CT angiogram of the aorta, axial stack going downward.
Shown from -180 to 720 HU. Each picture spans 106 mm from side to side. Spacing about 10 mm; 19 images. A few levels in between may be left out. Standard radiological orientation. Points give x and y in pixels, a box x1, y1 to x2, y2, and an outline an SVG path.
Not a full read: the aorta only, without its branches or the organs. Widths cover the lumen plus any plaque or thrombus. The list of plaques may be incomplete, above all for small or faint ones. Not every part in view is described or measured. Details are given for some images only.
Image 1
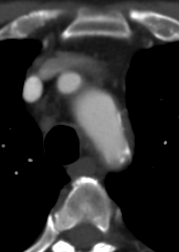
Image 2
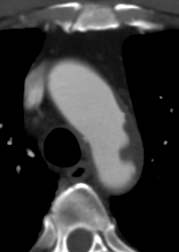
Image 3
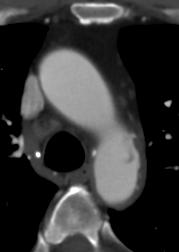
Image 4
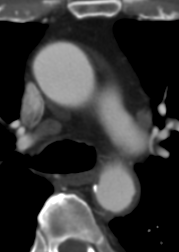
Image 4. Ascending aorta outline M58 42L70 43L82 51L92 68V94L83 103L67 105L52 100L43 92L35 77L33 63L36 56L46 46Z: borderline in width, below aneurysm size; no dissection or stenosis, about 37 mm across. Descending aorta outline M113 158L122 159L129 163L135 170L139 182V198L136 207L120 216H111L101 212L95 206L92 197V187L99 168L104 162Z: mildly dilated, diameter about 32 mm. Lumen: (x=115, y=189). Non-calcified wall material: (x=136, y=183), around most of the circumference. Calcified plaque: (x=95, y=187), on the right side.
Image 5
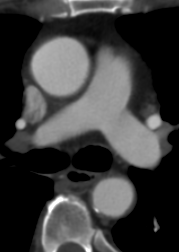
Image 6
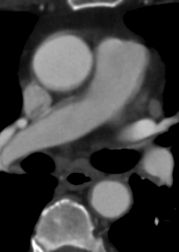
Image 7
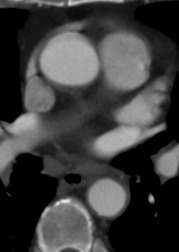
Image 5. Ascending aorta outline M57 37H68L77 41L83 47L88 60V69L84 81L75 91L66 95H55L47 92L37 82L31 68L35 52L44 43Z: single lumen, without aneurysm or stenosis, diameter about 34 mm. Descending aorta outline M105 175H119L125 178L135 191V202L131 209L119 218H105L99 215L89 202L90 189L99 178Z: no aneurysm, dissection or stenosis, about 27 mm across. Lumen: (x=113, y=196). Calcified plaque: (x=96, y=209), on the right posterior side.
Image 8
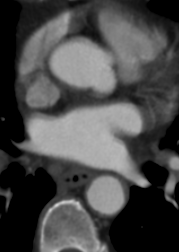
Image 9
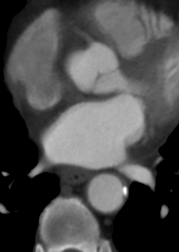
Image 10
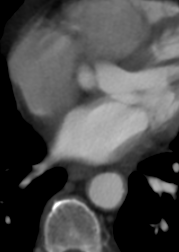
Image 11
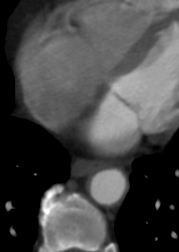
Image 10. Descending aorta outline M104 171L118 174L123 179L127 189L126 197L121 205L109 211L95 208L89 202L86 193L89 180L95 174Z: single lumen, without aneurysm or stenosis, diameter about 24 mm. Lumen: (x=106, y=190). Non-calcified wall material: (x=124, y=196), on the left side.
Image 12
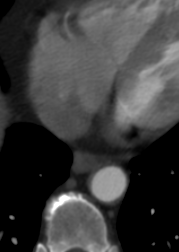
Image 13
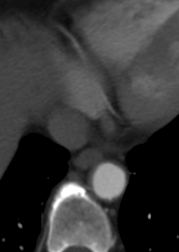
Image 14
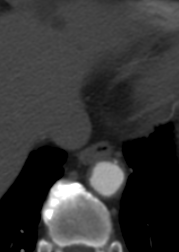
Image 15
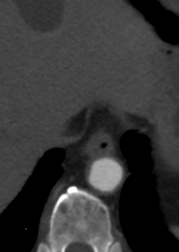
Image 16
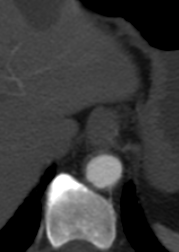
Image 12. Descending aorta outline M104 167L119 168L126 180L124 194L115 203L100 202L89 190L90 177L95 171Z: no aneurysm, dissection or stenosis, diameter about 22 mm.
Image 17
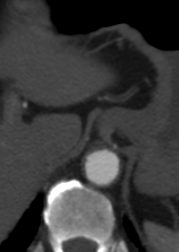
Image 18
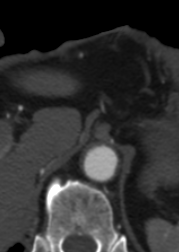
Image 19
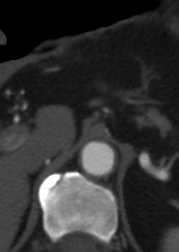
Image 18. Aorta outline M94 142L106 143L118 155L119 167L111 179L105 181L93 180L81 168V153L88 145Z: single lumen, without aneurysm or stenosis, measuring 24 by 22 mm. Lumen: (x=100, y=163). Non-calcified wall material: (x=86, y=150), on the right anterior side.
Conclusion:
Mild dilatation of the descending aorta, seen on image 4. Borderline calibre of the ascending aorta, seen on image 4. No dissection or stenosis on these images. Atherosclerosis, with calcified and non-calcified wall material.